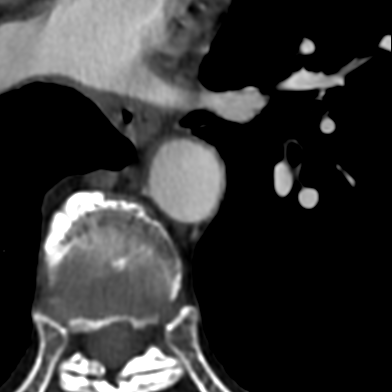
Transverse CT angiography image through the chest.
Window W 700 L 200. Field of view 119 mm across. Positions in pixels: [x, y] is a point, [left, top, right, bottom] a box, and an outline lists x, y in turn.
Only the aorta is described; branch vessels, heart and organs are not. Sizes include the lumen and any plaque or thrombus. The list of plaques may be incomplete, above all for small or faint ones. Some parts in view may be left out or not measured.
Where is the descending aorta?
Outline [165, 136, 205, 147, 219, 166, 217, 201, 197, 221, 170, 215, 156, 201, 145, 181, 145, 156].
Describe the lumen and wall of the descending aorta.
Lumen: near 300 HU. Non-calcified plaque or thrombus: [152, 155], along the right anterior wall.
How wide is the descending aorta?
27 x 22 mm.
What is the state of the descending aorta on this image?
Single lumen, without aneurysm or stenosis.